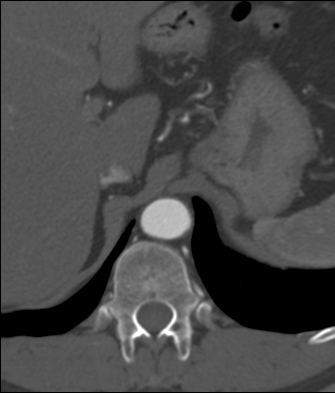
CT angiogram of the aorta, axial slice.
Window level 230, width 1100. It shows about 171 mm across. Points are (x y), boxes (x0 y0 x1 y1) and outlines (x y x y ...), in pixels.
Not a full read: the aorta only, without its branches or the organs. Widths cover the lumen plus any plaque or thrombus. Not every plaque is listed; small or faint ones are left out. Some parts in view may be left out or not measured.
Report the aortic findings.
Aorta (143 200 188 236): single lumen, without aneurysm or stenosis, 24 x 19 mm. Lumen: near 480 HU.